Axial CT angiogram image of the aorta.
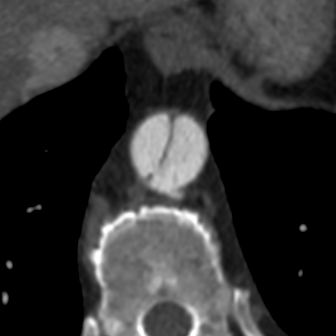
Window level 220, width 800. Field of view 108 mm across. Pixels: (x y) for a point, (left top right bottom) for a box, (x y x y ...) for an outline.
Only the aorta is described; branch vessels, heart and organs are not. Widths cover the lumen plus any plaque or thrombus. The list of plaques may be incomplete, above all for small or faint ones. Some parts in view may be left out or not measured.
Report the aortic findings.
Aorta: (130 113 206 195)
- finding: dissection
- size: diameter about 26 mm
- true lumen: outline (155 113 167 113 171 121 176 115 185 115 186 119 143 181 132 162 130 144 138 126), on the right anterior side, about 410 HU
- false lumen: outline (188 118 204 131 204 163 179 195 159 193 146 181), on the left posterior side, near 400 HU